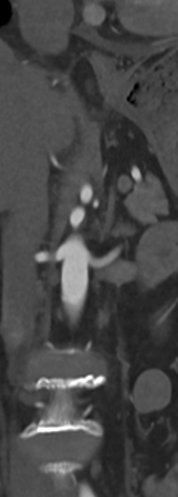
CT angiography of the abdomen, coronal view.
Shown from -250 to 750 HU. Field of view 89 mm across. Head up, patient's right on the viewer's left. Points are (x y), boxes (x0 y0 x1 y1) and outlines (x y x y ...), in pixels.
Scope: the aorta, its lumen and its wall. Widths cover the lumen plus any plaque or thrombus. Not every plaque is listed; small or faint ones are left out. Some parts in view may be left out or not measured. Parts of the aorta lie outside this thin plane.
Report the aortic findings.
Abdominal aorta: (56 237 97 310)
- finding: normal
- size: cut off-center by this plane